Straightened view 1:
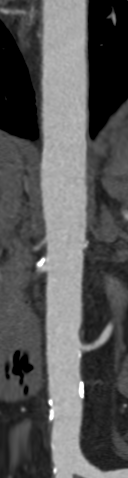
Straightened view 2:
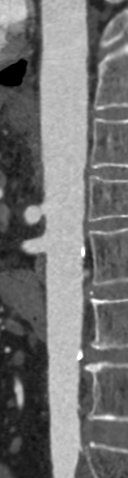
CT angiography: the aorta straightened along its center line, two perpendicular views.
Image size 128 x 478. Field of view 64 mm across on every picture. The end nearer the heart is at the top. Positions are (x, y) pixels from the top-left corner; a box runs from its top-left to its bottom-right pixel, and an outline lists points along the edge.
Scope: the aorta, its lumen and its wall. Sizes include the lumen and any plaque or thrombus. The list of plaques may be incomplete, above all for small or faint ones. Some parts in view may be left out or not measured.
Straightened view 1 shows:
Aorta from the descending thoracic part to the abdominal part (37, 0)-(88, 477): not aneurysmal, dissected or narrowed, up to about 22 mm wide on this picture. Non-calcified wall material: (50, 427), near 70 HU. Calcified plaque: (41, 262); (51, 416); (55, 470); (81, 390).
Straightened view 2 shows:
Aorta from the descending thoracic part to the abdominal part (40, 0)-(87, 477): no aneurysm, dissection or stenosis, up to about 23 mm wide on this picture. Calcified plaque: (79, 356); (82, 252).
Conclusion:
No aneurysm, dissection or stenosis here. Atherosclerosis, with calcified plaque and non-calcified plaque or thrombus.